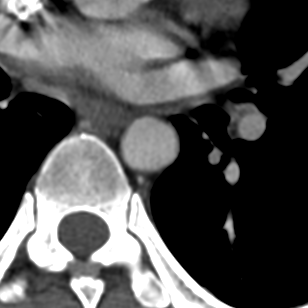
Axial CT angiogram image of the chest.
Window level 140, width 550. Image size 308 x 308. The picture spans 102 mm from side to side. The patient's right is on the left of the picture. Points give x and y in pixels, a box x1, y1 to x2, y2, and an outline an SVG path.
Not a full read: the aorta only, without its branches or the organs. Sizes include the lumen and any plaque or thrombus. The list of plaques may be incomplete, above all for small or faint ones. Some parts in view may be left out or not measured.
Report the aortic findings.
[{"segment": "descending aorta", "location": "outline M138 120L163 126L172 133L174 154L167 161L155 167H139L126 159L124 140Z", "finding": "normal", "size": "diameter about 17 mm"}]